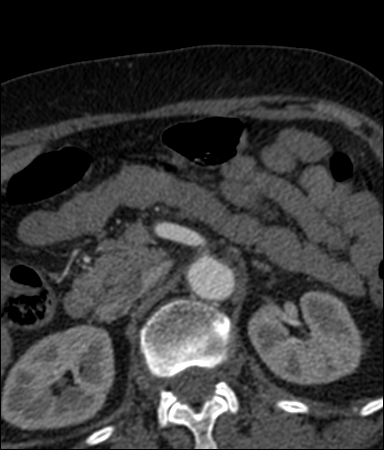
CT angiogram of the aorta, axial slice.
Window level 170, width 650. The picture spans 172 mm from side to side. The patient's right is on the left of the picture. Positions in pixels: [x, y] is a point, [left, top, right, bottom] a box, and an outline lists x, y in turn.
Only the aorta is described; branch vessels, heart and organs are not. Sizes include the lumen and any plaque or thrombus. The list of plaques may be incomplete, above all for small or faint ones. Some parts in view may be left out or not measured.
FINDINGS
Aorta [189, 258, 233, 299]: not aneurysmal, dissected or narrowed, measuring 21 by 18 mm.
Impression:
No aneurysm, dissection or stenosis here.